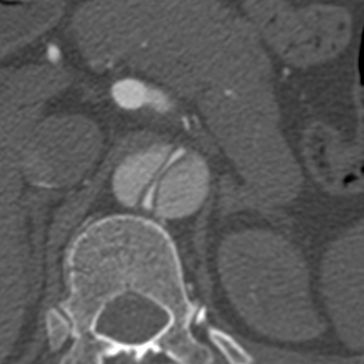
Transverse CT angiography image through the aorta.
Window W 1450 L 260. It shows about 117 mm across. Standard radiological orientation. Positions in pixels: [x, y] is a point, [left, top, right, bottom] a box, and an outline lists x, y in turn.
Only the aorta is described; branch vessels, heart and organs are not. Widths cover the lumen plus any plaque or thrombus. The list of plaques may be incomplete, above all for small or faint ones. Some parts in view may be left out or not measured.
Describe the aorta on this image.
Aorta [113, 144, 208, 218]: dissected, with a true and a false lumen, 32 x 24 mm. True lumen: outline [180, 146, 187, 154, 173, 163, 175, 169, 169, 175, 164, 172, 160, 176, 164, 178, 162, 188, 154, 194, 153, 209, 147, 212, 141, 202, 146, 186, 153, 180, 151, 173], near 340 HU. False lumen: [135, 169], along the right wall; [185, 189], along the left wall.